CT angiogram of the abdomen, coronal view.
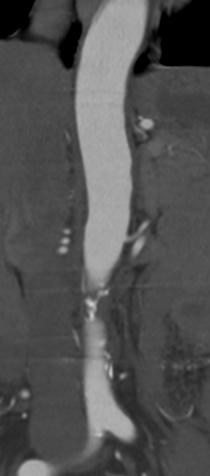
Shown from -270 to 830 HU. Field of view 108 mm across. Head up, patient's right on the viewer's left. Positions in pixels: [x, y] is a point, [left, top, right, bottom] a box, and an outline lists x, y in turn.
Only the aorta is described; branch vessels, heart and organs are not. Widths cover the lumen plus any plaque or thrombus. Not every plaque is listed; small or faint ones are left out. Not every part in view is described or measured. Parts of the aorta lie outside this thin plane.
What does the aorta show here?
Aorta from the descending thoracic part to the abdominal part outline [110, 0, 148, 1, 144, 3, 139, 42, 123, 81, 122, 128, 130, 159, 126, 227, 114, 264, 102, 279, 94, 279, 88, 274, 85, 259, 90, 197, 78, 129, 77, 81, 82, 52, 95, 13]: single lumen, without aneurysm or stenosis, up to about 25 mm wide on this picture.
Abdominal aorta outline [85, 297, 96, 300, 92, 316, 97, 317, 97, 335, 102, 341, 98, 349, 105, 351, 106, 355, 100, 356, 101, 360, 111, 368, 111, 377, 106, 380, 107, 390, 133, 430, 92, 430, 90, 427, 86, 415, 88, 398, 84, 373, 92, 356, 92, 325, 81, 315]: not aneurysmal, dissected or narrowed, up to about 16 mm wide on this picture.